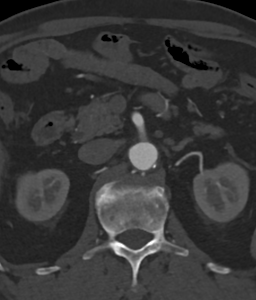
Transverse CT angiography image through the abdomen.
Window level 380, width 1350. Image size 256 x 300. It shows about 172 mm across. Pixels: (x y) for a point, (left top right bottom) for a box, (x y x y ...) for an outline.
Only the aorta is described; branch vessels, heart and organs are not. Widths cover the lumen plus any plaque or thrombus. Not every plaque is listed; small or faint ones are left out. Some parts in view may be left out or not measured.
Aorta:
Abdominal aorta outline (139 143 148 143 155 148 156 165 153 168 141 169 132 166 130 149): single lumen, without aneurysm or stenosis, about 19 mm across.
IMPRESSION
No aneurysm, dissection or stenosis here.